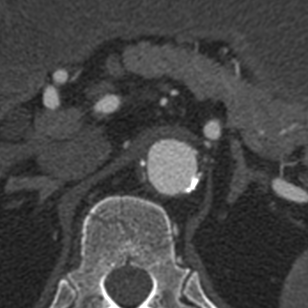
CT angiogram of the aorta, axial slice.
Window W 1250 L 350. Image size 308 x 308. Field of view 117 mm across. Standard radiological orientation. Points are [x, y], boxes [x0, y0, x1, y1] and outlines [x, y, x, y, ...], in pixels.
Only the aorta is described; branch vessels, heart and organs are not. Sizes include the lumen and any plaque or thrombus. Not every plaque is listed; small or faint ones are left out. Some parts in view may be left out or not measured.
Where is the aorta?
[140, 137, 201, 196].
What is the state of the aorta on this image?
No aneurysm, dissection or stenosis.
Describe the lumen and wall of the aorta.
Lumen: [171, 163]. Calcified plaque: [142, 163], along the right wall; [194, 182], along the left posterior wall.
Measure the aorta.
Measuring 24 by 22 mm.